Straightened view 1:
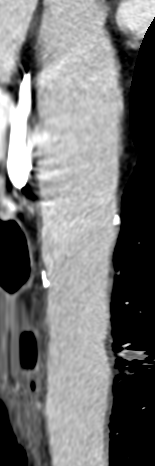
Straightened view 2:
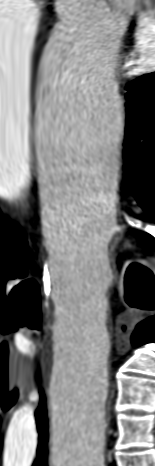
Straightened (curved planar) CT angiography reformats of the aorta in two planes at right angles.
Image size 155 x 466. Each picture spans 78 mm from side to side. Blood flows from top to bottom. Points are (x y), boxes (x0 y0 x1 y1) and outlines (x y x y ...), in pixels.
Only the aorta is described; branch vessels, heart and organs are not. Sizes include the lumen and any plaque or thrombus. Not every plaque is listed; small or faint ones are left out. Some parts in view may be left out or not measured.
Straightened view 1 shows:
Aorta from the ascending part to the descending thoracic part (31 0 123 465): mildly dilated in the ascending part, up to about 43 mm wide on this picture. Non-calcified wall material: outline (106 413 110 416 108 421 111 425 107 431 111 435 109 445 104 440), about 40 HU. Wall calcification: (46 283); (116 219).
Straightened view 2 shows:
Aorta from the ascending part to the descending thoracic part (33 0 123 465): mildly dilated in the ascending part, up to about 44 mm wide on this picture. Non-calcified wall material: (48 351). Wall calcification: (46 277).
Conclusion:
Mild dilatation of the ascending aorta. Atherosclerosis, with calcified plaque and non-calcified plaque or thrombus.